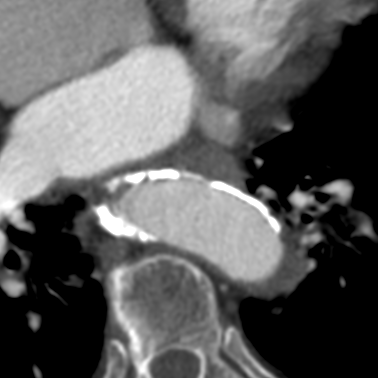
Axial CT angiography image of the chest.
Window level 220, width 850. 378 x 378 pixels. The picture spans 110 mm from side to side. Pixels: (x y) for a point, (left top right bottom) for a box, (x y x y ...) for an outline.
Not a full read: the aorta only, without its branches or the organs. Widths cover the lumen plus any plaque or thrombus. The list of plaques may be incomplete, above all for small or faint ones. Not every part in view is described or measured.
FINDINGS
Descending thoracic aorta (92 170 298 291): single lumen, without aneurysm or stenosis, cut lengthwise, about 24 mm wide. Lumen: (214 228). Non-calcified plaque or thrombus: outline (285 226 298 235 294 272 270 291 242 291 242 285 266 285 276 275 286 256 282 241). Calcified plaque: (114 227); (220 185).
Impression:
No aneurysm, dissection or stenosis here. Atherosclerosis, with calcified and non-calcified wall material.